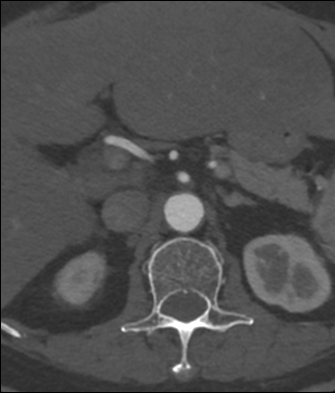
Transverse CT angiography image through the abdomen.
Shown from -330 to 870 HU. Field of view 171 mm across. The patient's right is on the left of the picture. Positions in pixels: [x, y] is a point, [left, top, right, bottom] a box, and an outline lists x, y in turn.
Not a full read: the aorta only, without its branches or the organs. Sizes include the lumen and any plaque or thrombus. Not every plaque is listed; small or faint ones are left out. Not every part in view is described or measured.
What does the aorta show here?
Abdominal aorta: [165, 194, 202, 231]
- finding: not aneurysmal, dissected or narrowed
- size: about 20 mm across
- patent lumen: near 470 HU